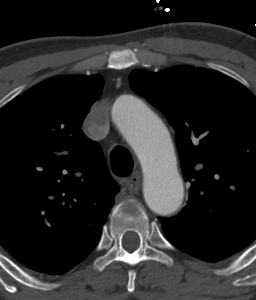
Transverse CT angiography image through the upper chest.
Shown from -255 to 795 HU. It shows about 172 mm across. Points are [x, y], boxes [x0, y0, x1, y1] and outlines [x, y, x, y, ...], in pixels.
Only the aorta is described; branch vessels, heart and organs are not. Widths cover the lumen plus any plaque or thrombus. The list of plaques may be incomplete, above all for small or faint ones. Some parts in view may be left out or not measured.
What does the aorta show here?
[{"segment": "aortic arch", "location": "outline [128, 96, 133, 96, 142, 101, 164, 124, 170, 137, 176, 161, 176, 169, 183, 187, 183, 196, 180, 205, 170, 213, 157, 213, 147, 204, 143, 192, 143, 170, 141, 163, 112, 119, 112, 108]", "finding": "no aneurysm, dissection or stenosis", "size": "seen along its length, about 26 mm in width"}]